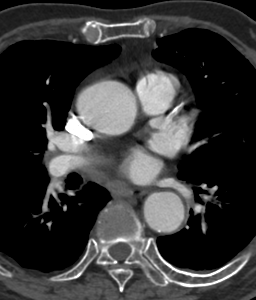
CT angiography of the chest, axial slice.
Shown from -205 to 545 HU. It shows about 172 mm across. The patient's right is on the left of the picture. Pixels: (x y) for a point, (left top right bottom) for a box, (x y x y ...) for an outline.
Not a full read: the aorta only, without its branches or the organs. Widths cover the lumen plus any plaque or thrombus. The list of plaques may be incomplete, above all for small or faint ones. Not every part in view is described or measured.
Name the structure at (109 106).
Patent lumen of the proximal ascending aorta.
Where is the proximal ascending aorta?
(78 82 135 133).
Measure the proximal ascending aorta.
About 37 mm across.
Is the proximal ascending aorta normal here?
Borderline in width, below aneurysm size; no dissection or stenosis.
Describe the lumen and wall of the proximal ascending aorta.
Patent lumen: about 320 HU.
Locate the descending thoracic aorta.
(145 193 182 231).
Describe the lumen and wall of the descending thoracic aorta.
Patent lumen: near 310 HU.
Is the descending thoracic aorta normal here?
No aneurysm, dissection or stenosis.
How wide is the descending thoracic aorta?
About 26 mm across.